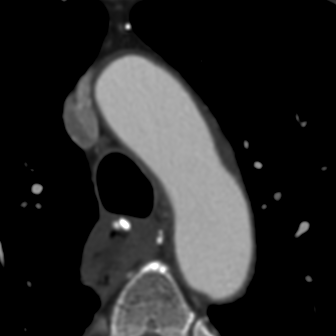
Axial CT angiography image of the upper chest.
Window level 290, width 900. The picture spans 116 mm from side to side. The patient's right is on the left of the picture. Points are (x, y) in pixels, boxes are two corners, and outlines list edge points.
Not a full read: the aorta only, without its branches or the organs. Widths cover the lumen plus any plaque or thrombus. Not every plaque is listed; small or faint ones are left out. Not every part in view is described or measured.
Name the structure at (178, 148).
Contrast-filled lumen of the aortic arch.
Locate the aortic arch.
Outline (124, 56) (140, 56) (151, 61) (181, 85) (208, 128) (219, 162) (241, 190) (250, 226) (250, 259) (241, 286) (229, 296) (213, 298) (187, 282) (176, 256) (176, 215) (162, 181) (112, 130) (98, 106) (95, 97) (98, 78) (113, 61).
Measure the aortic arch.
Seen along its length, about 28 mm in width.
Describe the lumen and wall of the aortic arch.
Contrast-filled lumen: near 430 HU.
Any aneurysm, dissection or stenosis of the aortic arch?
Not aneurysmal, dissected or narrowed.